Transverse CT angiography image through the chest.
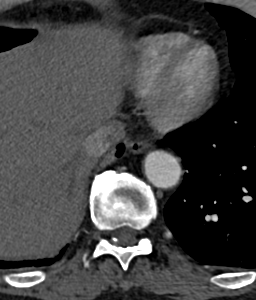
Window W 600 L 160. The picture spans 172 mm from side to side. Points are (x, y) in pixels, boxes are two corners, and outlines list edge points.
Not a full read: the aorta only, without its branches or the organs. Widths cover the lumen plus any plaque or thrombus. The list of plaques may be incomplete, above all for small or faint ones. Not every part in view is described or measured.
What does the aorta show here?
[{"segment": "descending aorta", "location": "(146, 153)-(179, 186)", "finding": "no aneurysm, dissection or stenosis", "size": "25 x 22 mm"}]